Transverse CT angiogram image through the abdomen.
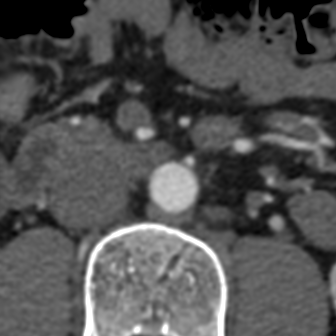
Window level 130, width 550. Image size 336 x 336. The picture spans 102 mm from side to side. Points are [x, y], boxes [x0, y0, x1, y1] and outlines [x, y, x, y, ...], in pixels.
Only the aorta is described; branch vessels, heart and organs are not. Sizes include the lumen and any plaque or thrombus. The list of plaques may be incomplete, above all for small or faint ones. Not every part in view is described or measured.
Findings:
Abdominal aorta outline [166, 163, 186, 168, 195, 179, 193, 200, 179, 211, 166, 211, 152, 197, 152, 177]: unremarkable, 15 x 13 mm. Patent lumen: near 270 HU.
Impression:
Normal aorta here.